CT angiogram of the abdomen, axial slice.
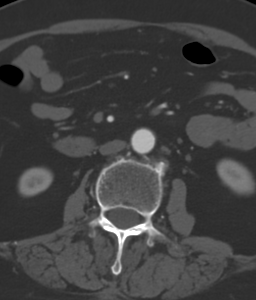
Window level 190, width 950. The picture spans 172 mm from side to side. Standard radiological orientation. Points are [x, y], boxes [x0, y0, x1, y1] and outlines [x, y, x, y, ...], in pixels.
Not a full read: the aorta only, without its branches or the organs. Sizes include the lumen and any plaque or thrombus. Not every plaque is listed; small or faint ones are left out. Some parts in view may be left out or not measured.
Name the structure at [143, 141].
Contrast-filled lumen of the abdominal aorta.
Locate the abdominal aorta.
[131, 129, 154, 152].
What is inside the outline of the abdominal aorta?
Contrast-filled lumen: near 390 HU.
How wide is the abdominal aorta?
Measuring 16 by 16 mm.
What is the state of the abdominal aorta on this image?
Single lumen, without aneurysm or stenosis.